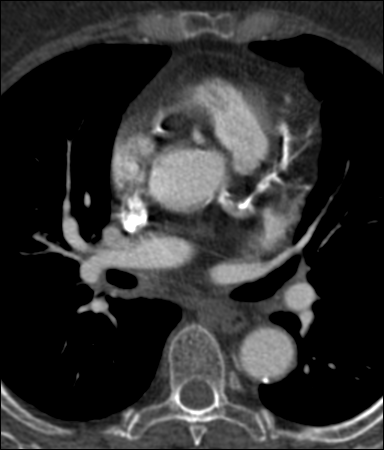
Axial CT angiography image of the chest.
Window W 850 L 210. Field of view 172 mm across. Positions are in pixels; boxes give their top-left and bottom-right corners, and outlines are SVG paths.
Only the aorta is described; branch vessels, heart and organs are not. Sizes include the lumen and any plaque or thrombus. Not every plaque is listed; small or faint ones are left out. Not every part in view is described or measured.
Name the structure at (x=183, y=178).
Contrast-filled lumen of the ascending aorta.
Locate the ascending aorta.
x1=149 y1=150 x2=227 y2=207.
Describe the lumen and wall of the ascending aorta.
Contrast-filled lumen: about 350 HU.
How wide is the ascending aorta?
Short axis about 26 mm (oblique cut).
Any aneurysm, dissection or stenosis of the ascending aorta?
No dissection or stenosis seen; the true width is hard to judge on this cut.
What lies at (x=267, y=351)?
Contrast-filled lumen of the descending aorta.
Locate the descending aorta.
x1=242 y1=330 x2=291 y2=375.
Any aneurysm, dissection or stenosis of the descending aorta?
Not aneurysmal, dissected or narrowed.
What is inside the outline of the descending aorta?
Contrast-filled lumen: about 320 HU.
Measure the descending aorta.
23 x 20 mm.